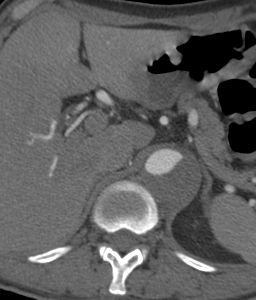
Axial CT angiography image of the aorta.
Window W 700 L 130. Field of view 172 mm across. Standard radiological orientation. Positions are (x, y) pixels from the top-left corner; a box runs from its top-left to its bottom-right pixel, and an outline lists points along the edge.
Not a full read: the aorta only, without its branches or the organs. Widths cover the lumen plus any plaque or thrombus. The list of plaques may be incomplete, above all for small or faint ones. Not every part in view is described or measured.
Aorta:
Aorta (143, 150)-(192, 198): dissection, about 33 mm across. True lumen: outline (160, 150) (174, 151) (181, 157) (175, 161) (167, 171) (160, 173) (150, 172) (145, 166) (147, 160), along the right anterior wall. Non-calcified plaque or thrombus: (172, 183), along the left posterior wall, near 40 HU.
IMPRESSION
Dissection of the aorta.